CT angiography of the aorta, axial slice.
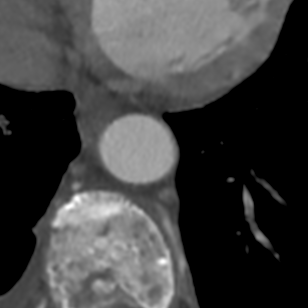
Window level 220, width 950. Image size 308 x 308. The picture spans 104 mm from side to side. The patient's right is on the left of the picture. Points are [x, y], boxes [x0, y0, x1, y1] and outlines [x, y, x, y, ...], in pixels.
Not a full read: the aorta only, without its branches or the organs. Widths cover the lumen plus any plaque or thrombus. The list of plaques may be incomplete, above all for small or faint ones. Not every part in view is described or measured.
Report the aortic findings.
Aorta [102, 117, 170, 180]: not aneurysmal, dissected or narrowed, 24 x 22 mm. Lumen: about 340 HU.